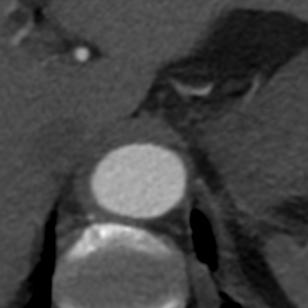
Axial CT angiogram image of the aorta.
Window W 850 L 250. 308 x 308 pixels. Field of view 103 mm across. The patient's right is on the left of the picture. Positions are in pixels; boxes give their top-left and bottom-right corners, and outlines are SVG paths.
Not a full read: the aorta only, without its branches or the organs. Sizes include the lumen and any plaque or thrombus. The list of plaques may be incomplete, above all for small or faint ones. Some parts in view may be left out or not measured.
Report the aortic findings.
Aorta outline M126 145L162 147L174 153L182 163V196L158 216L134 218L98 210L90 206L77 189V170L90 153Z: no dissection or stenosis seen; the true width is hard to judge on this cut, short axis about 25 mm (oblique cut). Lumen: about 380 HU. Non-calcified plaque or thrombus: outline M98 149H106L107 153L90 176V189L96 199V205L90 206L77 189V170L81 162Z, on the right side, near 50 HU.